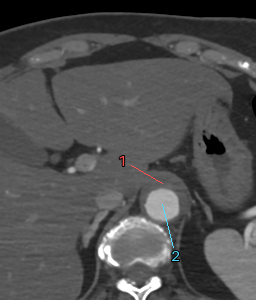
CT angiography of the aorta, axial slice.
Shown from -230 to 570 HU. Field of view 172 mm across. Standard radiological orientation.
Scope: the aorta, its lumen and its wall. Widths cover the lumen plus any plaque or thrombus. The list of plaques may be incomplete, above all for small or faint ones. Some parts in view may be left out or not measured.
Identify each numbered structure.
1. Wall thickening in the aorta.
2. Lumen of the aorta.
Non-enhancing wall thickening of the aorta.